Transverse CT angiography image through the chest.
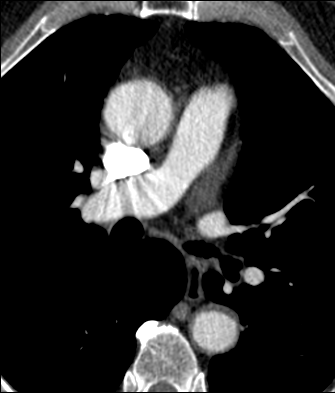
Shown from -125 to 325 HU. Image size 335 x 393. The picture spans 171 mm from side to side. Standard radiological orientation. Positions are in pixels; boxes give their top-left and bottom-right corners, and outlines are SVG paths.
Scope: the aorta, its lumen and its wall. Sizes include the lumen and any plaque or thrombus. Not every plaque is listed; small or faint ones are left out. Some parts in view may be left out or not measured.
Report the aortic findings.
Proximal ascending aorta outline M128 83L154 84L169 99L171 118L164 133L154 143H145L141 140L134 143L121 142L107 124L105 110L111 93Z: single lumen, without aneurysm or stenosis, 34 x 31 mm.
Descending aorta outline M212 304L228 308L235 316L237 323L235 337L221 349H209L194 338L195 316L202 308Z: not aneurysmal, dissected or narrowed, measuring 24 by 23 mm. Lumen: outline M210 312L224 314L235 324V334L231 342L221 349H209L194 338L195 320L202 313Z, about 220 HU. Non-calcified wall material: outline M212 304L228 308L236 320L215 311L197 314L202 308Z, along the anterior wall.